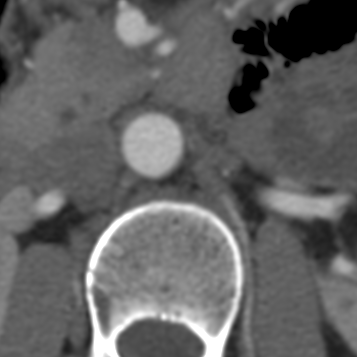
CT angiogram of the abdomen, axial slice.
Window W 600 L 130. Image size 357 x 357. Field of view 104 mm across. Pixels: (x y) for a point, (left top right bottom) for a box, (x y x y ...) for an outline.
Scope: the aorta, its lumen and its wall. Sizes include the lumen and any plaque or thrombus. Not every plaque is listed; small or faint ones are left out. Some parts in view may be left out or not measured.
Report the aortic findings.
[{"segment": "abdominal aorta", "location": "(126 116 178 173)", "finding": "normal", "size": "diameter about 16 mm", "contrast-filled lumen": "near 250 HU"}]